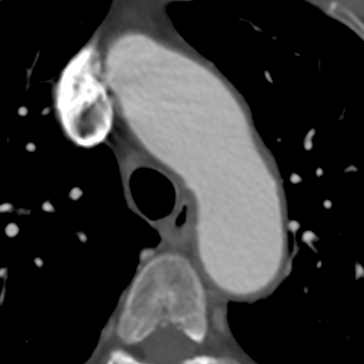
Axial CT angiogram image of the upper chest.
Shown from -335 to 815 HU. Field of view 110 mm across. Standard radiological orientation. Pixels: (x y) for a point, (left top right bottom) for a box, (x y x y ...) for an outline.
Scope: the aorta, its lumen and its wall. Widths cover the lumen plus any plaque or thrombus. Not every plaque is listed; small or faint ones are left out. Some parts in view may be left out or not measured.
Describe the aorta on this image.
Aortic arch: outline (131 35 147 37 204 68 238 106 251 146 269 166 280 213 280 258 275 272 263 286 249 292 234 292 212 279 199 250 197 195 186 179 155 155 130 126 128 112 108 84 108 53 120 39)
- finding: no aneurysm, dissection or stenosis
- size: seen along its length, about 29 mm in width